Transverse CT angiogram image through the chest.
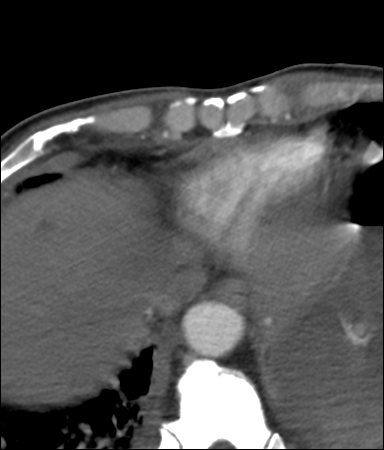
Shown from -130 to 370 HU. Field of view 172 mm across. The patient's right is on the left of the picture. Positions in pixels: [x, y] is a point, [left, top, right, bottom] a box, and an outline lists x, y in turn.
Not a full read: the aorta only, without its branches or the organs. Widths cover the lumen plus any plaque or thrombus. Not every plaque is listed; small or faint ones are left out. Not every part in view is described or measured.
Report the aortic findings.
Descending thoracic aorta [182, 302, 242, 356]: no aneurysm, dissection or stenosis, measuring 27 by 24 mm.